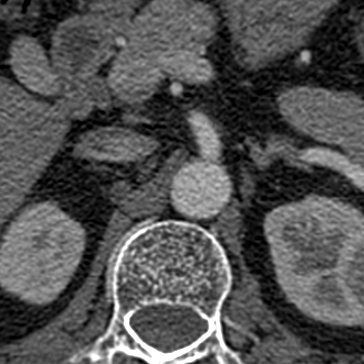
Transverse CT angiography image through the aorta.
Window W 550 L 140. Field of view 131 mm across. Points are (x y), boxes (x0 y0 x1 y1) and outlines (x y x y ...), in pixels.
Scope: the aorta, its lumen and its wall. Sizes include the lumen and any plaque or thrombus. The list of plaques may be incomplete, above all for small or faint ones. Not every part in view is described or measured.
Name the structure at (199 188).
Contrast-filled lumen of the aorta.
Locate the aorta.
(172 147 230 217).
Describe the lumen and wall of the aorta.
Contrast-filled lumen: near 200 HU.
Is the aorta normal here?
Single lumen, without aneurysm or stenosis.
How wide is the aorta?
Measuring 25 by 20 mm.